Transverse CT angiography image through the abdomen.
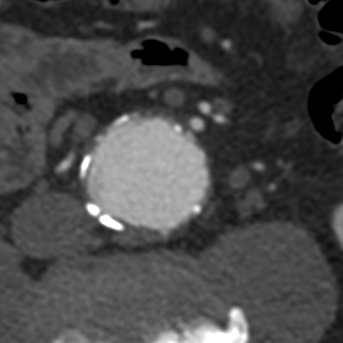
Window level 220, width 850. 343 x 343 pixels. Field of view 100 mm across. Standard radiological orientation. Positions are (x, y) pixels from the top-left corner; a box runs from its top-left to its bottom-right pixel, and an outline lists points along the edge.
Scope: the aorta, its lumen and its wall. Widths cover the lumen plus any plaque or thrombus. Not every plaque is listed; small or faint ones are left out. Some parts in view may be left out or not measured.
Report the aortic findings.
Abdominal aorta outline (120, 116) (176, 122) (195, 139) (207, 160) (209, 185) (204, 209) (167, 243) (123, 239) (86, 209) (81, 192) (81, 162): aneurysm, about 37 mm across. Contrast-filled lumen: about 360 HU. Non-calcified plaque or thrombus: outline (127, 225) (156, 231) (156, 241) (128, 241) (124, 237), on the posterior side. Calcified plaque: (85, 164), along the right wall; (106, 220), on the right posterior side; (124, 118), on the right anterior side; (196, 208), along the left posterior wall.